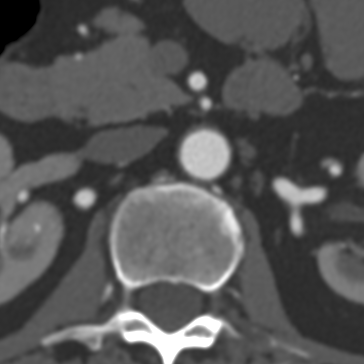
CT angiogram of the abdomen, axial slice.
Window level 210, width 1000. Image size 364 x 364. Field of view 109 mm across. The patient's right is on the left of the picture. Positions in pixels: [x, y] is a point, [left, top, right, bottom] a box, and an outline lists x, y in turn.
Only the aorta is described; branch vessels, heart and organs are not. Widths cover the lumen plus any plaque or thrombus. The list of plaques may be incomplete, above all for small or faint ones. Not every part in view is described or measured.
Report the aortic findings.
Abdominal aorta [179, 123, 230, 180]: not aneurysmal, dissected or narrowed, measuring 17 by 15 mm. Patent lumen: near 470 HU.